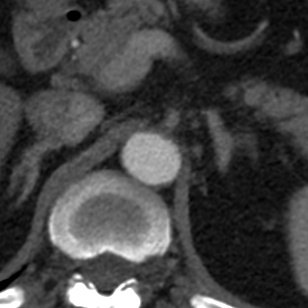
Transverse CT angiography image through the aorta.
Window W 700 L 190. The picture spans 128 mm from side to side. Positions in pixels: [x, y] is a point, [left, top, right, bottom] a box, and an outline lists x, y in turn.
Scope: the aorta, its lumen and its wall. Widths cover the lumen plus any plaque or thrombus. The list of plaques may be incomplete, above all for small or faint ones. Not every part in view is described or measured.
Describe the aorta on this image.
[{"segment": "aorta", "location": "[123, 134, 179, 186]", "finding": "no aneurysm, dissection or stenosis", "size": "25 x 21 mm", "patent lumen": "near 300 HU"}]